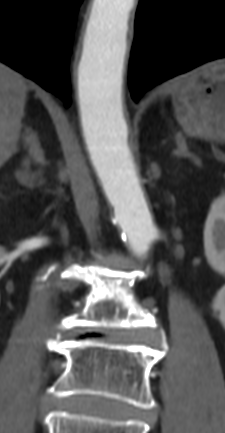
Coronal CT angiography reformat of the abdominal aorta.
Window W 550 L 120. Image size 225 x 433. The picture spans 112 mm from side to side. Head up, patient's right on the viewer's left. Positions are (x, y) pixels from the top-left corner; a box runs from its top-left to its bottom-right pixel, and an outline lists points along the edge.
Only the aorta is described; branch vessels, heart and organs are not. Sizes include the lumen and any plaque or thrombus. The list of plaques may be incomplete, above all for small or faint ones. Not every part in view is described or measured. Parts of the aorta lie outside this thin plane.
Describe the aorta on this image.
[{"segment": "aorta from the descending thoracic part to the abdominal part", "location": "outline (93, 0) (137, 0) (129, 45) (122, 57) (126, 68) (121, 88) (129, 132) (125, 143) (153, 227) (143, 252) (120, 238) (121, 227) (113, 218) (115, 207) (77, 115) (76, 57)", "finding": "not aneurysmal, dissected or narrowed", "size": "greatest width here about 24 mm", "non-calcified plaque or thrombus": "outline (132, 5) (135, 6) (132, 17) (133, 27) (130, 38) (127, 40) (127, 15), near 60 HU", "wall calcification": "(124, 237)"}]